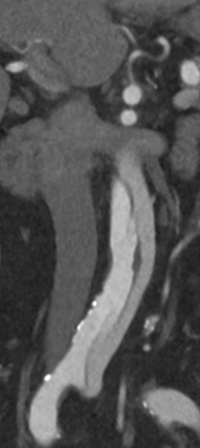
Coronal CT angiography reformat of the abdominal aorta.
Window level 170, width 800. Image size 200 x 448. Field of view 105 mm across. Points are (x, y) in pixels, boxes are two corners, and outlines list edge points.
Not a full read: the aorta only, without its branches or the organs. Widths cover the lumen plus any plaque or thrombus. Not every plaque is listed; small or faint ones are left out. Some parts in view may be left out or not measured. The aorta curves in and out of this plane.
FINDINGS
Abdominal aorta outline (124, 156) (132, 156) (138, 164) (151, 204) (154, 253) (148, 279) (130, 321) (103, 367) (98, 391) (90, 395) (58, 365) (71, 349) (71, 335) (76, 331) (74, 326) (86, 318) (95, 297) (104, 291) (113, 266) (110, 246) (113, 186) (119, 176) (119, 158): dissected, with a true and a false lumen, greatest width here about 23 mm. True lumen: outline (117, 181) (123, 184) (130, 200) (136, 237) (130, 291) (117, 322) (108, 324) (113, 330) (103, 337) (91, 364) (85, 364) (85, 376) (78, 385) (58, 365) (71, 349) (83, 321) (96, 306) (96, 297) (107, 286) (105, 282) (113, 266) (110, 229) (113, 186). False lumen: (83, 384); (141, 200). Calcified plaque: (79, 327); (94, 303).
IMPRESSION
Dissection of the abdominal aorta. Calcified plaque.